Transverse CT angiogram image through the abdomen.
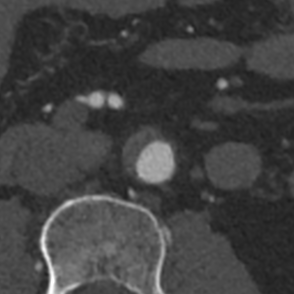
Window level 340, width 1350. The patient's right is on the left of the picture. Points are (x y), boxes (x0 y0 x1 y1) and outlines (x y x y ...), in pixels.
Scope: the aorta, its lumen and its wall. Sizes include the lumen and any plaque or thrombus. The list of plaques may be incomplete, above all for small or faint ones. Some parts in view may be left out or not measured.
Findings:
Abdominal aorta (125 131 174 183): dissected, with a true and a false lumen. True lumen: (156 163), on the left posterior side, near 520 HU. False lumen: outline (146 131 157 133 159 137 140 150 135 168 131 170 125 152 132 138), on the right anterior side, about 80 HU.
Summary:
Dissection of the abdominal aorta.